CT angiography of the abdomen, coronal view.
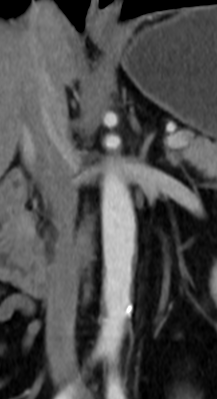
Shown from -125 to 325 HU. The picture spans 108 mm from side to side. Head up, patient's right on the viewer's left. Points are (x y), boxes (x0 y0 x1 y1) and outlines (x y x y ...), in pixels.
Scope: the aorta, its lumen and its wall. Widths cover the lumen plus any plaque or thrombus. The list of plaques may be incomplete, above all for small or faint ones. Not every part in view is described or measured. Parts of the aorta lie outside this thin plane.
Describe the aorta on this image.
[{"segment": "abdominal aorta", "location": "(99 174 134 353)", "finding": "single lumen, without aneurysm or stenosis", "size": "up to about 15 mm wide on this picture", "wall calcification": "(129 308)"}]